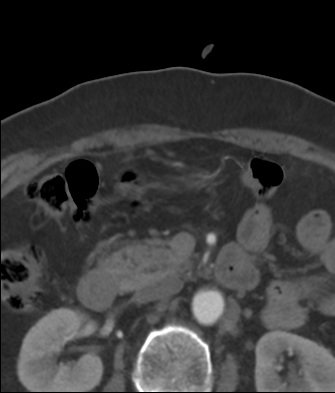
Transverse CT angiogram image through the abdomen.
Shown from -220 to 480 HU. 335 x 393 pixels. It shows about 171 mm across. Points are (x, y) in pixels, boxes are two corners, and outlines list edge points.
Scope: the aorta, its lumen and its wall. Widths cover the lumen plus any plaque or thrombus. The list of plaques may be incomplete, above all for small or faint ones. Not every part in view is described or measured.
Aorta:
Abdominal aorta (194, 286)-(222, 323): not aneurysmal, dissected or narrowed, about 15 mm wide, cut at a slant. Patent lumen: about 280 HU. Non-calcified plaque or thrombus: (208, 289), on the anterior side.
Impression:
No aneurysm, dissection or stenosis here. Atherosclerosis, with non-calcified plaque or thrombus.